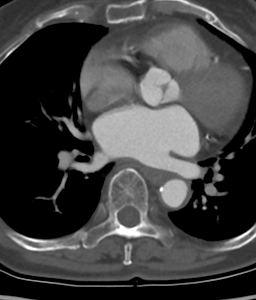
Transverse CT angiogram image through the chest.
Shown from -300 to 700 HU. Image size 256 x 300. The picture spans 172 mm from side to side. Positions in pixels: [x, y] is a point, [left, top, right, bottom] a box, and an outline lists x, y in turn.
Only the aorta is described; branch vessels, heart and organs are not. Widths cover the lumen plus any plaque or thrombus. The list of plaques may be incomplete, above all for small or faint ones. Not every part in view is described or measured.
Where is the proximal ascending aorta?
[143, 86].
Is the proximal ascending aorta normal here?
No dissection or stenosis seen.
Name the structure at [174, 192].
Patent lumen of the descending thoracic aorta.
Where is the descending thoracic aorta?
[159, 179, 186, 207].
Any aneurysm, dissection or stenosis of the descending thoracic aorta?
Not aneurysmal, dissected or narrowed.
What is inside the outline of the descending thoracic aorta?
Patent lumen: near 410 HU. Wall calcification: [161, 189], along the right wall.
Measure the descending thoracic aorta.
Diameter about 19 mm.